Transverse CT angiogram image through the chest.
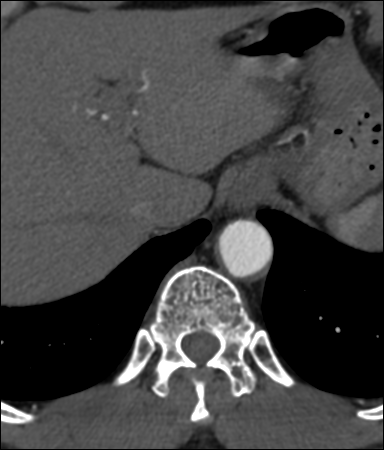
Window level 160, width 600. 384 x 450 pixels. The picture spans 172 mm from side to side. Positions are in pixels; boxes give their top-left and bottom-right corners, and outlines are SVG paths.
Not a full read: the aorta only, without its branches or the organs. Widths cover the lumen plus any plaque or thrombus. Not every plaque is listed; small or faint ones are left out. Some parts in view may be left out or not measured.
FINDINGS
Descending thoracic aorta x1=215 y1=221 x2=270 y2=278: single lumen, without aneurysm or stenosis, measuring 26 by 25 mm.
Conclusion:
No aneurysm, dissection or stenosis here.